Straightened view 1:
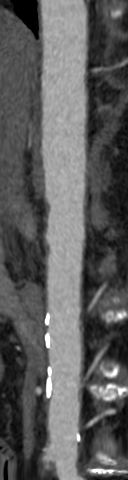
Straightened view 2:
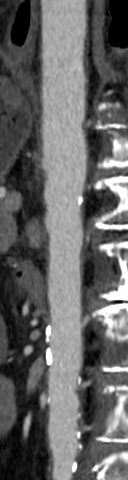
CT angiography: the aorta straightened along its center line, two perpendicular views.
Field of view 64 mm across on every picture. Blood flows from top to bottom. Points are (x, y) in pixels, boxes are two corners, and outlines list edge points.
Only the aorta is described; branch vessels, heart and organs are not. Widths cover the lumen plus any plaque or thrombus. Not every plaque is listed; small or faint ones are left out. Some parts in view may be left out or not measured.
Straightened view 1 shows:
Aorta from the descending thoracic part to the abdominal part outline (40, 0) (88, 1) (83, 120) (86, 236) (79, 275) (83, 334) (79, 379) (83, 389) (75, 459) (79, 470) (72, 479) (57, 479) (56, 471) (45, 467) (48, 462) (42, 452) (48, 440) (45, 380) (49, 353) (44, 341) (48, 267) (41, 154) (44, 50): not aneurysmal, dissected or narrowed, up to about 22 mm wide on this picture. Wall calcification: (47, 320); (47, 338); (49, 387); (78, 437).
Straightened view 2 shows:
Aorta from the descending thoracic part to the abdominal part outline (41, 0) (84, 0) (88, 27) (88, 70) (83, 72) (86, 163) (80, 211) (84, 253) (80, 269) (82, 444) (71, 479) (57, 479) (49, 469) (51, 448) (46, 435) (50, 413) (45, 398) (49, 269) (43, 243): no aneurysm, dissection or stenosis, greatest width here about 22 mm. Non-calcified wall material: (46, 240); (79, 403). Wall calcification: (48, 330); (48, 356); (74, 467).
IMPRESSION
No aneurysm, dissection or stenosis here. Atherosclerosis, with calcified plaque and non-calcified plaque or thrombus.